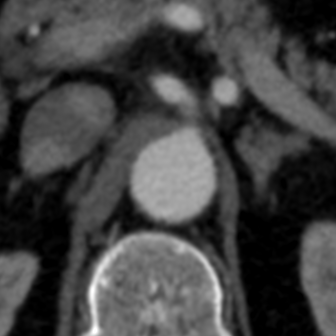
Axial CT angiography image of the aorta.
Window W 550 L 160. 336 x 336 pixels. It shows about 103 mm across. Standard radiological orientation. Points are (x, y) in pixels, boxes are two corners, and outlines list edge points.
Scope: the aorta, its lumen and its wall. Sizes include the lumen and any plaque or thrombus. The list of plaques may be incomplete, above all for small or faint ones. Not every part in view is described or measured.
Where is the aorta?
Outline (183, 131) (192, 131) (210, 158) (212, 189) (192, 213) (174, 218) (155, 216) (136, 197) (136, 163) (152, 144).
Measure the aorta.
Diameter about 25 mm.
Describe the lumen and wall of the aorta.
Contrast-filled lumen: about 240 HU.
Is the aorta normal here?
Single lumen, without aneurysm or stenosis.